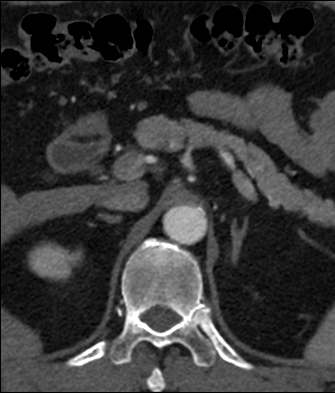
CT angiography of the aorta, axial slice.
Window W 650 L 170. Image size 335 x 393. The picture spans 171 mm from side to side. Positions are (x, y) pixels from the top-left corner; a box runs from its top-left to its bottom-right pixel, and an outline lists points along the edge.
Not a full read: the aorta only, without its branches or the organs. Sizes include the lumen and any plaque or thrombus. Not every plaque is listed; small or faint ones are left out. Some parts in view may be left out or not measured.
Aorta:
Aorta outline (181, 206) (200, 208) (205, 219) (203, 234) (190, 243) (181, 243) (171, 237) (165, 229) (165, 215) (172, 208): single lumen, without aneurysm or stenosis, measuring 22 by 19 mm. Patent lumen: about 280 HU.
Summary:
No aneurysm, dissection or stenosis here.